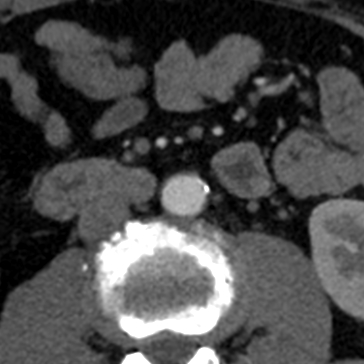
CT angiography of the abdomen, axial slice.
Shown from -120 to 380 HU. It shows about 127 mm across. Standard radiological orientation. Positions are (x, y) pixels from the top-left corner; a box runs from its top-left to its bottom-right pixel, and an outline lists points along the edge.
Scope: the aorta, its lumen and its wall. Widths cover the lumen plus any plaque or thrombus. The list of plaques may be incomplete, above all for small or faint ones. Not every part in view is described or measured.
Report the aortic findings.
Abdominal aorta outline (178, 177) (200, 177) (207, 184) (207, 195) (192, 214) (172, 212) (164, 204) (164, 189): not aneurysmal, dissected or narrowed, 16 x 13 mm. Wall calcification: (206, 188), on the left anterior side.